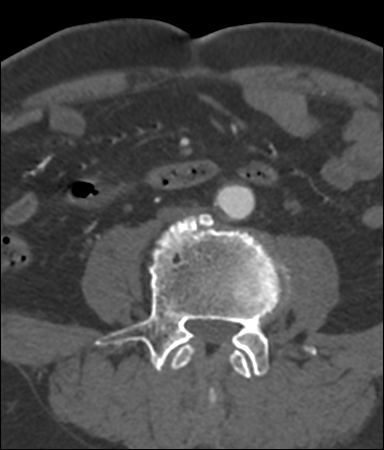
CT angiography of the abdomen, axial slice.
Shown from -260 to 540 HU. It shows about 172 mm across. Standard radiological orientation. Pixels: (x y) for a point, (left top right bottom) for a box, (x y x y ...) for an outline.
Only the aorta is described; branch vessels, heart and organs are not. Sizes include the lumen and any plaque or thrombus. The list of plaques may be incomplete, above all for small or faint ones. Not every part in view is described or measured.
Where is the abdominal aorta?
Outline (225 188 245 188 251 194 251 209 244 216 224 218 218 214 216 198).
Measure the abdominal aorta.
Short axis about 14 mm (oblique cut).
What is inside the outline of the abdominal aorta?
Patent lumen: about 300 HU. Non-calcified plaque or thrombus: (222 212), on the right posterior side, near 40 HU.
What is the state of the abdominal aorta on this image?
Not aneurysmal, dissected or narrowed.